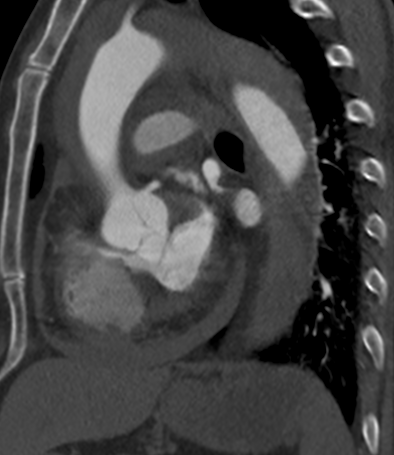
CT angiography, oblique sagittal view along the aortic arch.
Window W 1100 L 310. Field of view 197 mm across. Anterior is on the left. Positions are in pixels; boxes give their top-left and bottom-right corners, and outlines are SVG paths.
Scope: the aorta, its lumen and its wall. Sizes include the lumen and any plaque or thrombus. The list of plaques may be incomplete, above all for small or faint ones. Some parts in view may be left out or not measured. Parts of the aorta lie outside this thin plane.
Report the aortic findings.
Aorta from the ascending part to the descending thoracic part x1=46 y1=8 x2=318 y2=342: non-enhancing wall thickening beside a narrowed lumen, cut off-center by this plane. Patent lumen: outline M128 11L131 13L130 22L133 27L159 41L163 46L164 55L160 64L146 78L126 108L121 120L117 143V174L121 176V181L115 187L106 190L82 144L79 132V99L98 48L115 35Z; outline M240 84L264 91L286 113L299 136L301 160L304 164L300 174L288 185L281 180L241 117L233 95Z. Wall thickening: (x=65, y=120); (x=238, y=62); (x=287, y=261).